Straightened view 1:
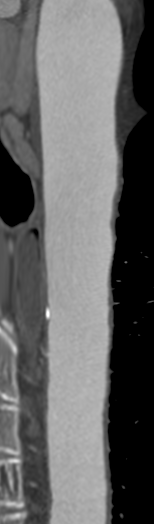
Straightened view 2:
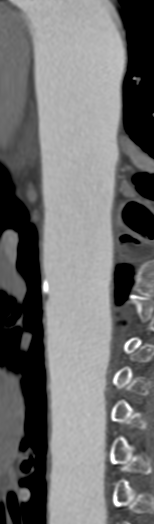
CT angiography: the aorta straightened along its center line, two perpendicular views.
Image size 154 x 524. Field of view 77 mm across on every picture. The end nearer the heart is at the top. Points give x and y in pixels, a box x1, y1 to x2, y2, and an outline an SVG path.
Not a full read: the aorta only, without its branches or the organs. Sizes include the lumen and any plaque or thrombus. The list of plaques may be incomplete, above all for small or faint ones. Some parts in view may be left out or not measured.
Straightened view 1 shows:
Aorta from the ascending part to the descending thoracic part: outline M45 0H109L118 18L120 32L121 55L113 96L116 183L109 220L112 251L106 284L108 343L101 413L104 523H51L53 494L47 419L50 383L47 354L50 349L48 322L44 317L50 292L37 67V38Z
- finding: mild dilatation in the ascending part and in the arch
- size: greatest width here about 42 mm
- wall calcification: (x=48, y=314)
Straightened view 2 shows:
Aorta from the ascending part to the descending thoracic part: outline M47 0H106L124 51L115 131L117 158L109 211L112 237L108 280L111 343L103 389L104 523H50L53 421L46 315L49 296L43 290L46 203L35 43L29 18Z
- finding: mild dilatation in the ascending part and in the arch
- size: up to about 44 mm wide on this picture
- wall calcification: (x=45, y=286)
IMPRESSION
Mild dilatation of the ascending aorta and aortic arch. Atherosclerosis, with aortic wall calcification.